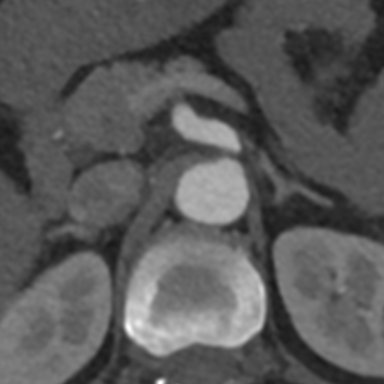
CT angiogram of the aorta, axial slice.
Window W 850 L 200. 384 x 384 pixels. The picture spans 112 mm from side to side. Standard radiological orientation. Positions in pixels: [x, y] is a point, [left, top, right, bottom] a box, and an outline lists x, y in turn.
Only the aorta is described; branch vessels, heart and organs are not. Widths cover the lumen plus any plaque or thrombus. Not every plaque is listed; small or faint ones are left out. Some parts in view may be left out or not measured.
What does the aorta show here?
Aorta [178, 161, 248, 222]: normal, measuring 21 by 18 mm.